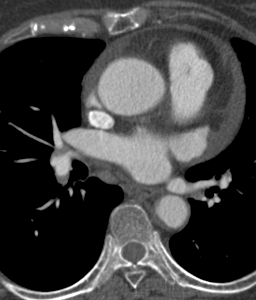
Axial CT angiogram image of the chest.
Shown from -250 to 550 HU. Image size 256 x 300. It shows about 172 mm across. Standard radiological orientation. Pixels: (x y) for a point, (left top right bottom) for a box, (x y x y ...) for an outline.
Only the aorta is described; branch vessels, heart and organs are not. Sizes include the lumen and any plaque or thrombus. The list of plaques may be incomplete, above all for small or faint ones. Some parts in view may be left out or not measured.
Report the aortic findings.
Proximal ascending aorta: (99 59 163 114)
- finding: borderline calibre; not dissected or narrowed
- size: short axis about 37 mm (oblique cut)
Descending aorta: (153 194 189 230)
- finding: single lumen, without aneurysm or stenosis
- size: about 25 mm across
- patent lumen: (172 210), near 270 HU
- non-calcified wall material: (161 222), along the right posterior wall, about 50 HU